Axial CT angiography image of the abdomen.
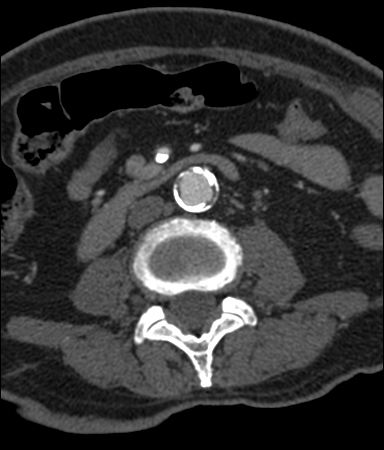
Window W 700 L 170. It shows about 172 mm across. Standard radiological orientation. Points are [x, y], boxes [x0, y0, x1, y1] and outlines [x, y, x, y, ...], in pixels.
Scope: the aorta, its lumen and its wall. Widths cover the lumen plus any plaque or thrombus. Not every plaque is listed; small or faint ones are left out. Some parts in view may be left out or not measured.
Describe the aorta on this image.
Abdominal aorta: outline [189, 167, 206, 167, 218, 182, 218, 195, 207, 209, 200, 212, 183, 209, 174, 197, 177, 176]
- finding: wall thickened by plaque or thrombus, with at most mild narrowing of the lumen
- size: diameter about 21 mm
- patent lumen: [195, 188], 50% of the cross-section
- wall calcification: [188, 208], on the posterior side; [211, 177], along the left anterior wall